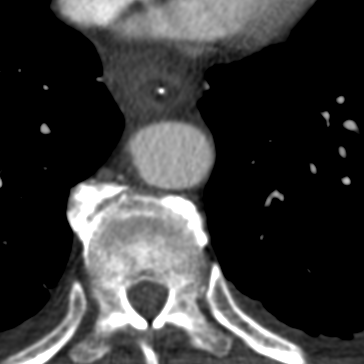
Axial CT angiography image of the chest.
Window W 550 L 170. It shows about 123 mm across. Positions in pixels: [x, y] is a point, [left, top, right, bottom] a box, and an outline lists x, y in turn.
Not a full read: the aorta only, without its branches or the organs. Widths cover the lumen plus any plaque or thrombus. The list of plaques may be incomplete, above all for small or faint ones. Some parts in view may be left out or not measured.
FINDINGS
Descending thoracic aorta [130, 123, 211, 188]: single lumen, without aneurysm or stenosis, measuring 27 by 22 mm.
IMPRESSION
No aneurysm, dissection or stenosis here.